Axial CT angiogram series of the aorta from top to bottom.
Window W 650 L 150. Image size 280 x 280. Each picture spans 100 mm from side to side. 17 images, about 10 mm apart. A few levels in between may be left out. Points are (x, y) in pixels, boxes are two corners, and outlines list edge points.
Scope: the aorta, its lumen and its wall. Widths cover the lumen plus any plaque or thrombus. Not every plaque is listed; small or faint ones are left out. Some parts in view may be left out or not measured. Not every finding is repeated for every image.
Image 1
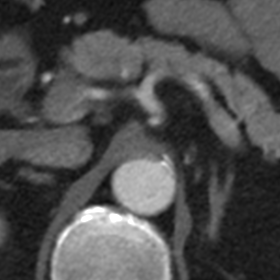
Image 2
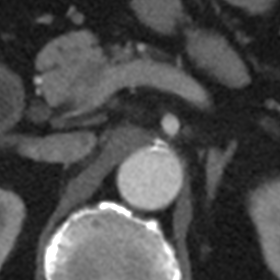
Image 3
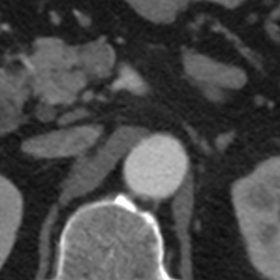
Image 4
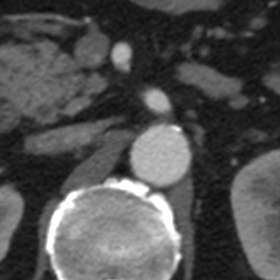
Image 1. Aorta (115, 158)-(174, 213): single lumen, without aneurysm or stenosis, 23 x 20 mm.
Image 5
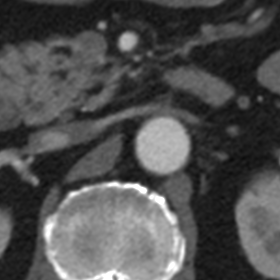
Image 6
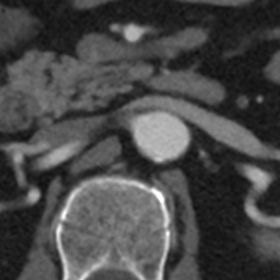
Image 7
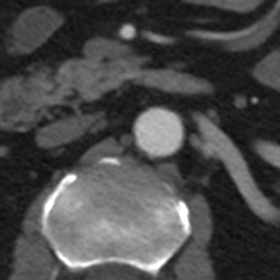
Image 6. Aorta (135, 113)-(187, 159): no aneurysm, dissection or stenosis, measuring 20 by 16 mm.
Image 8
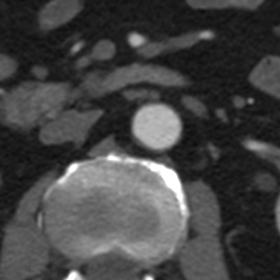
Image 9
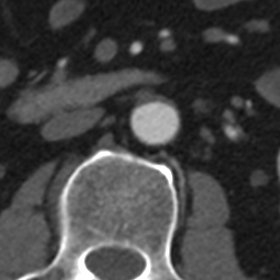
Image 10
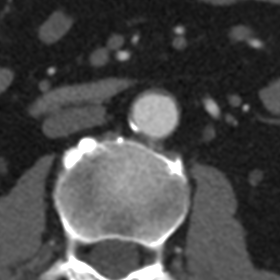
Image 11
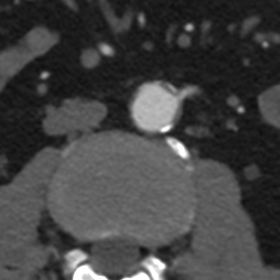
Image 8. Abdominal aorta (135, 105)-(177, 147): not aneurysmal, dissected or narrowed, measuring 16 by 15 mm.
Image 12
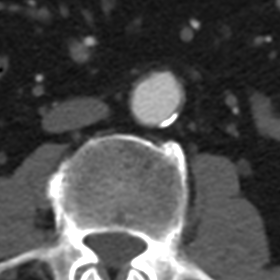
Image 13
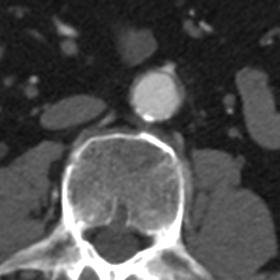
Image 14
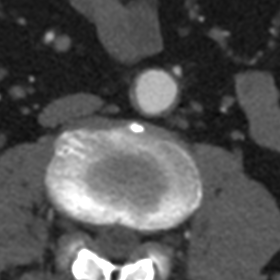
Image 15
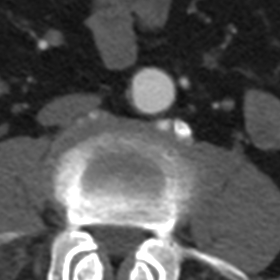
Image 15. Abdominal aorta (130, 70)-(172, 112): single lumen, without aneurysm or stenosis, about 16 mm across.
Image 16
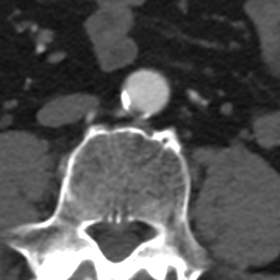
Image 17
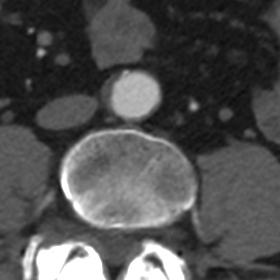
Image 17. Abdominal aorta (102, 72)-(157, 116): no aneurysm, dissection or stenosis, about 16 mm wide, cut at a slant. Contrast-filled lumen: (135, 95). Non-calcified plaque or thrombus: (108, 88), on the right side.
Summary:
No aneurysm, dissection or stenosis on these images. Atherosclerosis, with calcified and non-calcified wall material.